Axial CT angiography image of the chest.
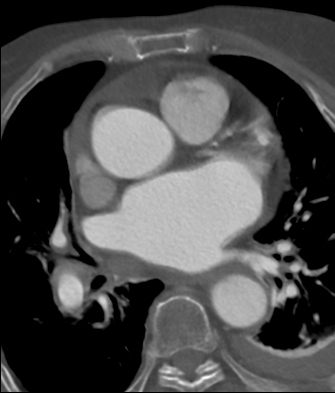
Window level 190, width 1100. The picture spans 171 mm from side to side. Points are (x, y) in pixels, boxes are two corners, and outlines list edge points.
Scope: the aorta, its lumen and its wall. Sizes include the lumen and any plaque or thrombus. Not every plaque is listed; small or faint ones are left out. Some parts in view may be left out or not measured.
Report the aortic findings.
Proximal ascending aorta: (92, 109)-(172, 177)
- finding: slightly wide (borderline), with no dissection or stenosis
- size: diameter about 38 mm
- patent lumen: about 440 HU
Descending thoracic aorta: (212, 276)-(265, 325)
- finding: single lumen, without aneurysm or stenosis
- size: about 26 mm across